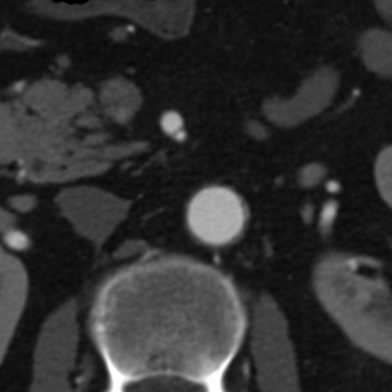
Transverse CT angiogram image through the abdomen.
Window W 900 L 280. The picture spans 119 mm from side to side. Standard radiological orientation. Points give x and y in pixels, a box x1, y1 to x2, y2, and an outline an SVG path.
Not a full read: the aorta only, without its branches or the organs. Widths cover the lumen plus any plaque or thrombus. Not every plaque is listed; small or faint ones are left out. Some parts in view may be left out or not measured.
FINDINGS
Abdominal aorta outline M210 187L234 189L251 208L246 230L232 244L203 241L187 221L194 196Z: no aneurysm, dissection or stenosis, diameter about 18 mm.
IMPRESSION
No aneurysm, dissection or stenosis here.